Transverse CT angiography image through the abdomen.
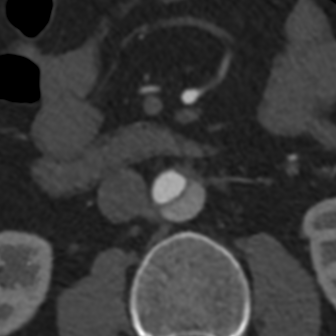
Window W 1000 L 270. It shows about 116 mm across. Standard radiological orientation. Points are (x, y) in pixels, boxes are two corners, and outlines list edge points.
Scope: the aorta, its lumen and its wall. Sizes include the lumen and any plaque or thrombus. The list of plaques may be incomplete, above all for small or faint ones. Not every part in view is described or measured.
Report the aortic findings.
Abdominal aorta: (152, 170)-(201, 220)
- finding: dissection
- size: 19 x 15 mm
- true lumen: (168, 186), on the right anterior side, about 430 HU
- false lumen: (188, 206), on the left posterior side, about 220 HU